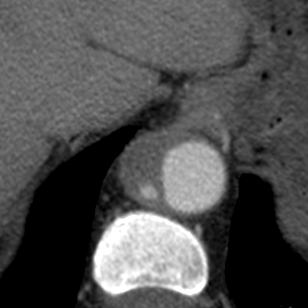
CT angiogram of the aorta, axial slice.
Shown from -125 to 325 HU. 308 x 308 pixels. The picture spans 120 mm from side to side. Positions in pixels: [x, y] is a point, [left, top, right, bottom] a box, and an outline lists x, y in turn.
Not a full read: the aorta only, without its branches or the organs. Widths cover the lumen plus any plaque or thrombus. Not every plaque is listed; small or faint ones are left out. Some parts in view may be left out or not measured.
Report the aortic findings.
Aorta: [121, 134, 224, 212]
- finding: dissection, with two lumens
- size: measuring 41 by 30 mm
- true lumen: outline [191, 141, 209, 146, 224, 168, 224, 181, 217, 200, 194, 212, 171, 207, 164, 198, 161, 180, 166, 153], along the left wall
- false lumen: [149, 192], on the right posterior side, about 150 HU
- non-calcified plaque or thrombus: outline [155, 134, 171, 134, 183, 141, 165, 153, 160, 177, 163, 198, 174, 212, 140, 202, 125, 188, 121, 179, 121, 162, 125, 153, 137, 141], on the right side, near 30 HU